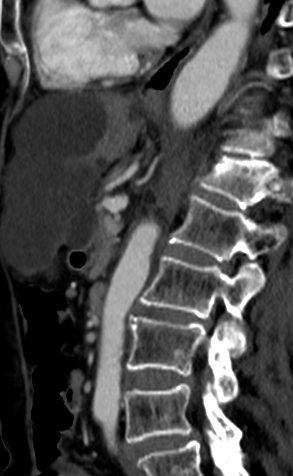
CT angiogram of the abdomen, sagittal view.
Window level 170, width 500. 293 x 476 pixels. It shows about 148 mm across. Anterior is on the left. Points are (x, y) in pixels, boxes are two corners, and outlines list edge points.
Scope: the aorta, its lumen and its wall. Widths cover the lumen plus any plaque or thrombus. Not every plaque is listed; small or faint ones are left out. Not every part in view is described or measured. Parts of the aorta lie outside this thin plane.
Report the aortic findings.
Aorta from the descending thoracic part to the diaphragm outline (226, 0) (257, 0) (253, 14) (248, 20) (246, 42) (222, 96) (202, 118) (186, 128) (180, 128) (174, 122) (170, 112) (173, 87) (186, 63) (220, 25) (231, 19) (232, 15): no aneurysm, dissection or stenosis, greatest width here about 23 mm.
Abdominal aorta outline (143, 219) (156, 219) (161, 224) (157, 226) (157, 237) (149, 255) (148, 274) (123, 320) (121, 346) (123, 363) (119, 382) (118, 414) (115, 422) (100, 422) (93, 411) (93, 399) (97, 369) (100, 365) (105, 300) (128, 241) (138, 228) (137, 224): no aneurysm, dissection or stenosis, greatest width here about 16 mm.